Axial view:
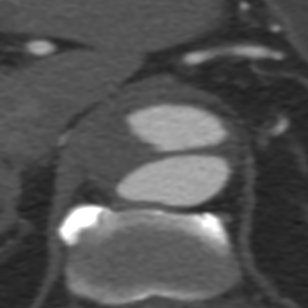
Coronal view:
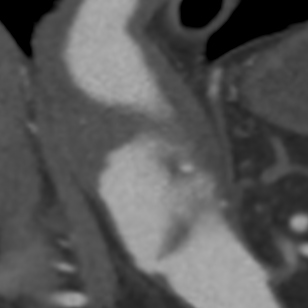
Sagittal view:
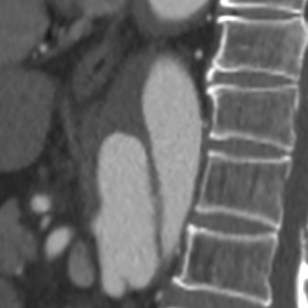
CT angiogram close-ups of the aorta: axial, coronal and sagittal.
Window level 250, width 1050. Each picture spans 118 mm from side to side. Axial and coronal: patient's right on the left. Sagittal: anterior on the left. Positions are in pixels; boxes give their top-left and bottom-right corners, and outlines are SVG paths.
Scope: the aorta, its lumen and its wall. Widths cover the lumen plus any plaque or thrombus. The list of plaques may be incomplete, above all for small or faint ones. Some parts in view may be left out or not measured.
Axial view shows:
Aorta x1=81 y1=93 x2=230 y2=204: dissection, measuring 59 by 43 mm. True lumen: outline M190 154L222 158L229 169L222 186L206 199L195 204H164L158 200L127 199L118 193V184L146 163Z, on the left posterior side, about 400 HU. False lumen: outline M162 104L189 106L211 114L225 130L223 138L212 145L159 150L154 143L136 134L127 118L139 109Z, on the left anterior side, near 400 HU. Non-calcified plaque or thrombus: (x=110, y=149), on the right side, about 50 HU.
IMPRESSION
Dissection of the aorta.